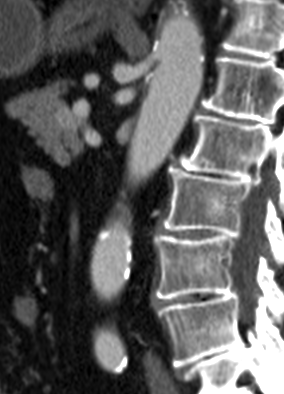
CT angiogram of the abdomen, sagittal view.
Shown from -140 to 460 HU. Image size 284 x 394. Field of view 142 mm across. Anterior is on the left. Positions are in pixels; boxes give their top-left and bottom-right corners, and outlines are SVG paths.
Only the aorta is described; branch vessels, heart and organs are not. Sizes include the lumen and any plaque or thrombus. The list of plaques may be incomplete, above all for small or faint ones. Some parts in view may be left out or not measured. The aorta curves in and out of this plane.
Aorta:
Aorta from the descending thoracic part to the abdominal part outline M170 2H185L197 32L204 39L200 44L204 56L201 83L193 108L169 151L171 156L146 177L133 180L129 170L131 140L147 95L145 81L157 65L153 49L158 43V34L173 13Z: no aneurysm, dissection or stenosis, up to about 25 mm wide on this picture. Wall calcification: (x=155, y=47); (x=201, y=58).
Abdominal aorta x1=91 y1=212 x2=132 y2=298: no aneurysm, dissection or stenosis, greatest width here about 19 mm. Patent lumen: outline M119 217L122 218L128 232L127 237L121 239L125 244L122 249L125 252L123 264L125 270L120 279L122 286L110 298H105L96 290L91 277V261L94 255L92 252L95 244H100L106 238L107 227L112 226Z, near 260 HU. Non-calcified plaque or thrombus: (x=115, y=216). Wall calcification: (x=104, y=235); (x=127, y=273); (x=129, y=257).
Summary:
No aneurysm, dissection or stenosis here. Atherosclerosis, with calcified and non-calcified wall material.